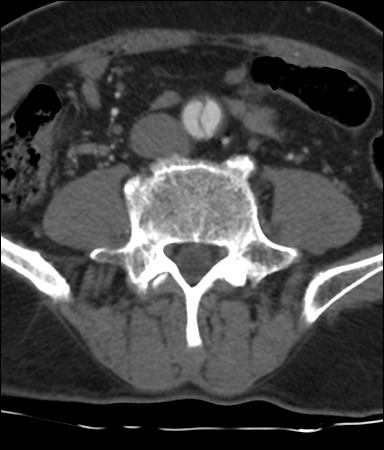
Transverse CT angiogram image through the abdomen.
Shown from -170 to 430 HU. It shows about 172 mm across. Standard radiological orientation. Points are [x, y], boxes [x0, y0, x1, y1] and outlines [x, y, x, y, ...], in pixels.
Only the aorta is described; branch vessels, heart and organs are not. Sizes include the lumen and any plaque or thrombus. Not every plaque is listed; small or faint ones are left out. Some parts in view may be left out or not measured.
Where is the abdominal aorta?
Outline [192, 102, 213, 102, 218, 107, 219, 121, 209, 135, 195, 135, 186, 128, 183, 113].
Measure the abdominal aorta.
About 16 mm across.
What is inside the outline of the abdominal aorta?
True lumen: [191, 115], on the right side. False lumen: outline [207, 102, 213, 102, 219, 109, 219, 121, 209, 135, 201, 123], on the left side, near 260 HU.
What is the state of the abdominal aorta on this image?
Dissection, with two lumens.